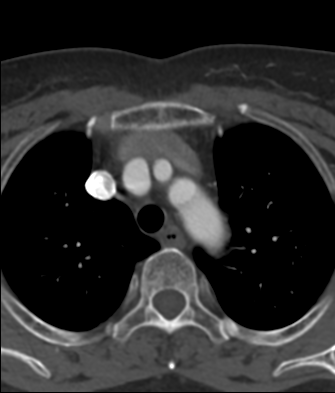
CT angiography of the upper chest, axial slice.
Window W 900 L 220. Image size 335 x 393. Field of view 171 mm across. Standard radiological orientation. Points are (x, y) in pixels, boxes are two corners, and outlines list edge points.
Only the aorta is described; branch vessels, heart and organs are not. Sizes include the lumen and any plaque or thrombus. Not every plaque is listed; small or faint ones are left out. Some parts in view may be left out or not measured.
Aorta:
Aortic arch outline (178, 178) (190, 179) (218, 212) (222, 233) (215, 244) (206, 244) (196, 239) (186, 228) (185, 220) (179, 209) (170, 200) (170, 186): not aneurysmal, dissected or narrowed, only partly in this plane. Contrast-filled lumen: about 380 HU.
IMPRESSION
No aneurysm, dissection or stenosis here.